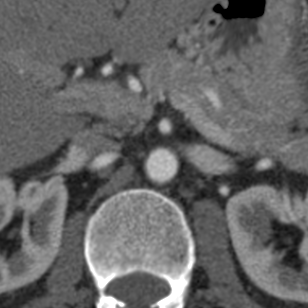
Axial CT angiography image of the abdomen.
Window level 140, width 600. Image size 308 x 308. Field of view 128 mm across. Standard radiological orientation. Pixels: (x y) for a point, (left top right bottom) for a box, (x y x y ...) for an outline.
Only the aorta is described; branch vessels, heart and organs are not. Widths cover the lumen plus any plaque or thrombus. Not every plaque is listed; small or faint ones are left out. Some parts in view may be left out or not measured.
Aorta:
Abdominal aorta (147 150 175 180): no aneurysm, dissection or stenosis, diameter about 12 mm.
Impression:
No aneurysm, dissection or stenosis here.